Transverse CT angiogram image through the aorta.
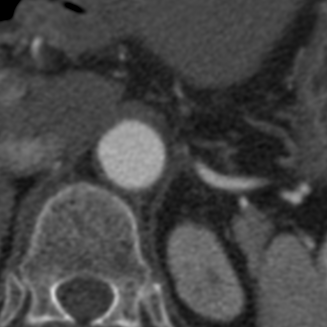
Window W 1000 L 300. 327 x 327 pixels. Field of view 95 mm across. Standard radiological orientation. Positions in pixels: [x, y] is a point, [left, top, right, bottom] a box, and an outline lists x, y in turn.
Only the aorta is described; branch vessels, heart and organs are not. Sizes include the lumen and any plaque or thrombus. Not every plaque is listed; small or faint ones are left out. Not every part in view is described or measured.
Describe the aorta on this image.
Aorta outline [121, 121, 147, 125, 164, 146, 164, 165, 148, 186, 119, 186, 98, 158, 98, 142]: not aneurysmal, dissected or narrowed, 20 x 19 mm. Contrast-filled lumen: about 440 HU.